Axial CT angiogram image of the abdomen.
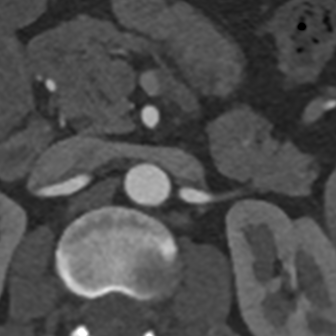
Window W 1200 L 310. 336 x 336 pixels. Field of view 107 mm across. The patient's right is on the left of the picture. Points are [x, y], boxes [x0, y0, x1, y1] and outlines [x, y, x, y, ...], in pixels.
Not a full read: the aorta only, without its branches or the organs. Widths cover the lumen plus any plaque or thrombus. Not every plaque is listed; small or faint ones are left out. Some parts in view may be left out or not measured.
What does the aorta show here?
Abdominal aorta: [127, 166, 166, 201]
- finding: normal
- size: 14 x 12 mm